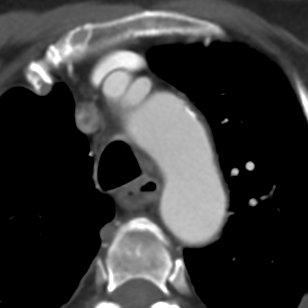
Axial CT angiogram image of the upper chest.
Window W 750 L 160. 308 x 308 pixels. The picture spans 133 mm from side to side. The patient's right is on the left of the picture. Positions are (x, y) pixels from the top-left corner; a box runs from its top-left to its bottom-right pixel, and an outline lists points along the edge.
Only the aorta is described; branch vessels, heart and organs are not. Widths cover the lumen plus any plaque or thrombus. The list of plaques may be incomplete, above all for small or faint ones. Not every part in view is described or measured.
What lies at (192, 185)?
Patent lumen of the aortic arch.
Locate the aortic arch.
Outline (136, 90) (167, 92) (177, 96) (189, 106) (206, 131) (213, 163) (226, 196) (226, 205) (220, 227) (202, 243) (185, 243) (163, 222) (160, 214) (160, 198) (165, 185) (162, 171) (156, 161) (126, 134) (123, 114) (115, 103) (115, 97) (119, 93).
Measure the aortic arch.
Seen along its length, about 28 mm in width.
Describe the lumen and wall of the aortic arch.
Patent lumen: near 320 HU. Calcified plaque: (191, 114).
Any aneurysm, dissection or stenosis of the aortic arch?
No aneurysm, dissection or stenosis.